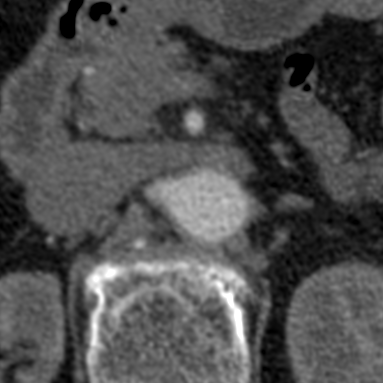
Transverse CT angiogram image through the aorta.
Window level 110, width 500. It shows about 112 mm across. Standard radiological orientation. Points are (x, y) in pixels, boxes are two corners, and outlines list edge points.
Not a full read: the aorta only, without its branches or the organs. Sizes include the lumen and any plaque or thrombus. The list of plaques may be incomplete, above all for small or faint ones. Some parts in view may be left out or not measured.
FINDINGS
Aorta outline (199, 171) (225, 176) (246, 197) (246, 216) (225, 239) (206, 241) (195, 237) (169, 209) (176, 185): not aneurysmal, dissected or narrowed, measuring 23 by 20 mm. Lumen: near 190 HU.
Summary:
No aneurysm, dissection or stenosis here.